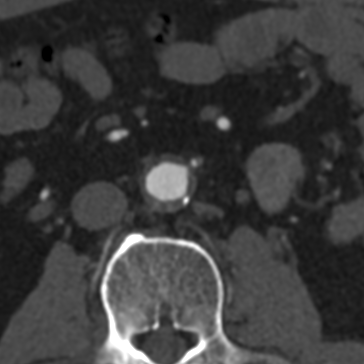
Axial CT angiogram image of the abdomen.
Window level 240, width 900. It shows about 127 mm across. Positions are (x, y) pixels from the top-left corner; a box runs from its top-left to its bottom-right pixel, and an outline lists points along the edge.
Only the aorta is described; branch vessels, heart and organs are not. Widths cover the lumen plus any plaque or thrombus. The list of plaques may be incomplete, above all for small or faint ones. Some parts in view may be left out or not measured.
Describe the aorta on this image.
Abdominal aorta (137, 152)-(196, 211): single lumen, without aneurysm or stenosis, measuring 21 by 20 mm. Lumen: (167, 182). Non-calcified plaque or thrombus: (164, 206), along the posterior wall; (192, 182), on the left side. Wall calcification: (185, 200), along the left posterior wall.